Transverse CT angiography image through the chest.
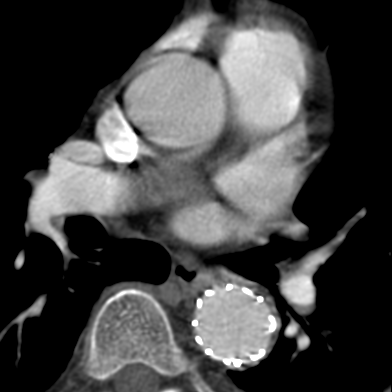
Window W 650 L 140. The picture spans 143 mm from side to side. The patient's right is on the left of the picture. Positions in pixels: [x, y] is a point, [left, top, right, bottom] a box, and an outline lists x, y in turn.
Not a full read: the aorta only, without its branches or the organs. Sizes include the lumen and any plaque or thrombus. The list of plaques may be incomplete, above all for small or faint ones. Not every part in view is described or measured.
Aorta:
Proximal ascending aorta [126, 56, 224, 150]: not aneurysmal, dissected or narrowed, about 34 mm across.
Descending aorta [196, 292, 268, 359]: single lumen, without aneurysm or stenosis, 27 x 24 mm. Bright stent struts ring the lumen.
Summary:
No aneurysm, dissection or stenosis here.